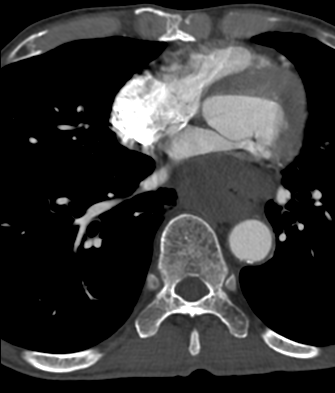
Axial CT angiography image of the chest.
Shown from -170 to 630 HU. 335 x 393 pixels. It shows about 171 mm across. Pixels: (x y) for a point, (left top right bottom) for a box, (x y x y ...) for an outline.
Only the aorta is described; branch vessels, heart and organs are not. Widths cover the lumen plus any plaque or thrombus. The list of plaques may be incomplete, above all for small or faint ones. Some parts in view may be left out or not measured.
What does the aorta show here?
Descending thoracic aorta outline (245 220 259 221 269 229 273 236 273 252 264 261 239 264 228 254 229 235 237 224): single lumen, without aneurysm or stenosis, 24 x 23 mm. Lumen: about 380 HU.